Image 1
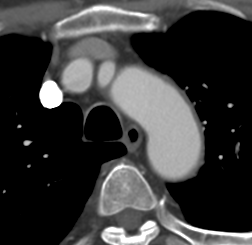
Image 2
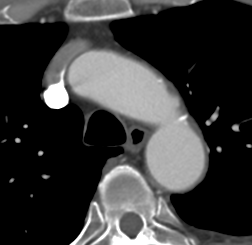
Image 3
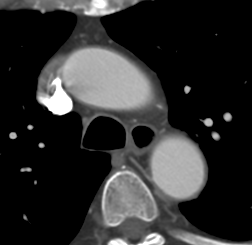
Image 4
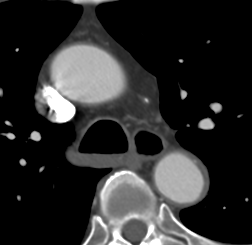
Axial CT angiography series of the aorta from top to bottom.
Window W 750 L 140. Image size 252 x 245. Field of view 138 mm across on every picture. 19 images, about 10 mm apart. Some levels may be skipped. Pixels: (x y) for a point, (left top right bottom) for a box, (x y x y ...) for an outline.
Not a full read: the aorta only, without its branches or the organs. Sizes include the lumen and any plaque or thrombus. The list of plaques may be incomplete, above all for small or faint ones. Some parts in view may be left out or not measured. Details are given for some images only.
Image 3. Ascending aorta (59 48 150 108): single lumen, without aneurysm or stenosis, about 31 mm wide, cut at a slant. Descending thoracic aorta (151 138 203 198): mildly dilated, measuring 34 by 29 mm.
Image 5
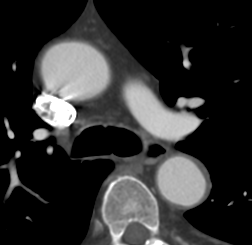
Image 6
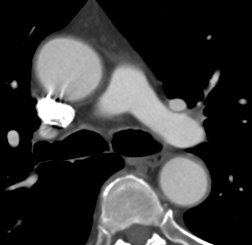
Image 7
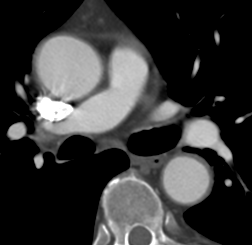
Image 7. Proximal ascending aorta (37 36 101 99): borderline calibre; not dissected or narrowed, about 35 mm across. Descending thoracic aorta (163 154 213 203): single lumen, without aneurysm or stenosis, measuring 28 by 27 mm. Non-calcified wall material: (207 166), on the left anterior side.
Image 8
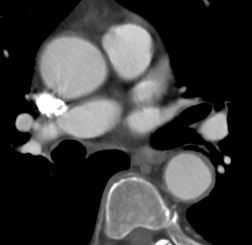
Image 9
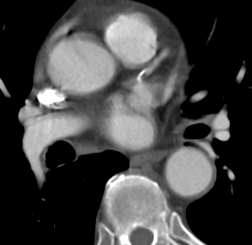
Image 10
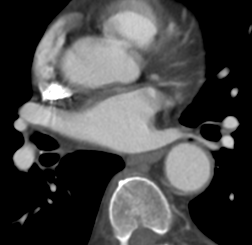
Image 10. Descending thoracic aorta (166 144 209 191): single lumen, without aneurysm or stenosis, measuring 27 by 24 mm.
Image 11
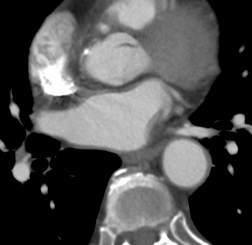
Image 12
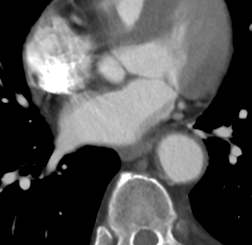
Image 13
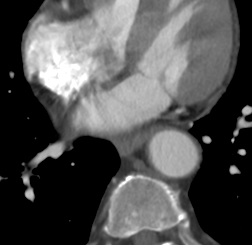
Image 12. Descending thoracic aorta (157 134 207 183): no aneurysm, dissection or stenosis, about 28 mm across. Non-calcified wall material: (205 160), on the left side.
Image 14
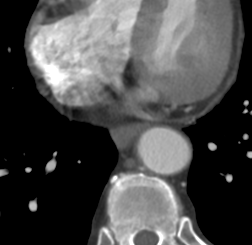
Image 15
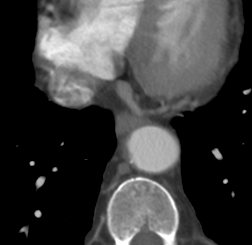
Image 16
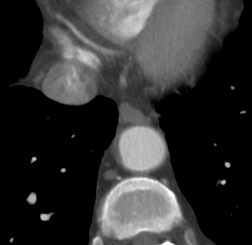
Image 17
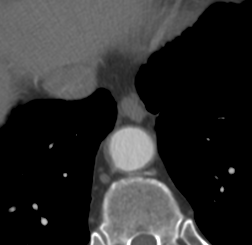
Image 16. Descending thoracic aorta (113 127 165 171): single lumen, without aneurysm or stenosis, short axis about 24 mm (oblique cut). Non-calcified wall material: (117 155), on the right side.
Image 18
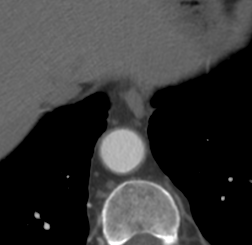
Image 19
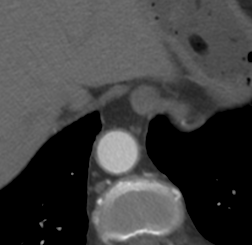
Image 18. Descending thoracic aorta (101 129 143 172): not aneurysmal, dissected or narrowed, about 24 mm across.
Summary:
Mild dilatation of the descending thoracic aorta, seen from images 3 to 4. Borderline calibre of the ascending aorta, seen from images 5 to 7. No dissection or stenosis on these images. Atherosclerosis, with calcified plaque and non-calcified plaque or thrombus.